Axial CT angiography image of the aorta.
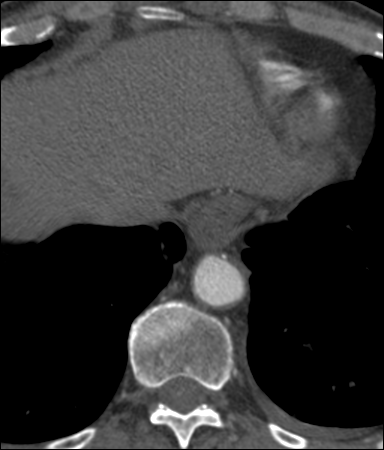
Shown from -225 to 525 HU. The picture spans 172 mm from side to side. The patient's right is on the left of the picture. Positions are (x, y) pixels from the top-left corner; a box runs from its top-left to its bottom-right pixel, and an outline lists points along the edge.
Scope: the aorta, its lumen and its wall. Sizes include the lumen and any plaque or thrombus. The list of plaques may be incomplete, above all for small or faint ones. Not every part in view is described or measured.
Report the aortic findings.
[{"segment": "aorta", "location": "outline (210, 254) (233, 255) (246, 270) (245, 290) (242, 296) (227, 308) (213, 308) (202, 303) (192, 288) (192, 270) (195, 264)", "finding": "single lumen, without aneurysm or stenosis", "size": "25 x 25 mm", "lumen": "(217, 282)", "non-calcified wall material": "(235, 262), along the left anterior wall, near 20 HU"}]